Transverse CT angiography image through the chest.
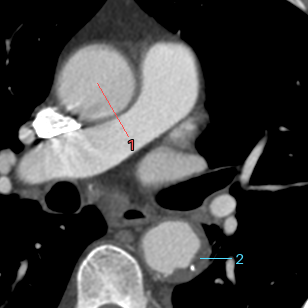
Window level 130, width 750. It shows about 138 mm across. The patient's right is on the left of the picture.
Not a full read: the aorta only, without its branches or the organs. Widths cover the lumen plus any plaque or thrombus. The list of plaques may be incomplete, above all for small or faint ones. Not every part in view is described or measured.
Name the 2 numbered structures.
1. Contrast-filled lumen of the proximal ascending aorta.
2. Wall thickening in the descending thoracic aorta.
Non-enhancing wall thickening of the descending thoracic aorta. Calcified plaque.